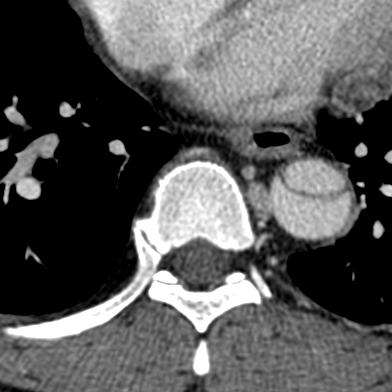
Transverse CT angiography image through the chest.
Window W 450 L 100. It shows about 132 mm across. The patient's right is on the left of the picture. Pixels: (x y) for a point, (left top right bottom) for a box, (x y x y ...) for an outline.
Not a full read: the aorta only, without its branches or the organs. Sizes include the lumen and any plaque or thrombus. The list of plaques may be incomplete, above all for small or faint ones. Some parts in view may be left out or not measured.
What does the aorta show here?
Descending aorta: (266 161 350 237)
- finding: dissection, with two lumens
- size: diameter about 27 mm
- true lumen: (312 177), on the anterior side
- false lumen: outline (272 189 291 191 310 201 332 200 348 194 350 205 344 225 332 235 294 235 276 217 274 209 266 205), along the posterior wall, about 200 HU